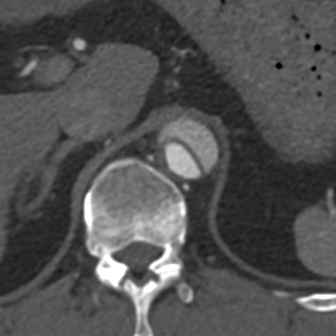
Transverse CT angiography image through the aorta.
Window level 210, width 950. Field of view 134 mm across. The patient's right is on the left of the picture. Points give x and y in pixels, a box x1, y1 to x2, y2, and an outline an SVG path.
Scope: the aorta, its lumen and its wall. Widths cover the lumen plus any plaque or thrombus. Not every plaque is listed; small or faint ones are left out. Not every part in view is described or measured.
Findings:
Aorta x1=162 y1=119 x2=216 y2=177: dissection, 24 x 21 mm. True lumen: outline M172 142L181 145L195 160L200 170L199 176L182 177L169 167L165 158V145Z, along the right posterior wall, near 430 HU. False lumen: outline M178 119L198 123L211 134L216 146V159L208 169H204L199 157L183 139L174 134L172 137L164 135V129Z, along the left anterior wall, near 250 HU.
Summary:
Dissection of the aorta.